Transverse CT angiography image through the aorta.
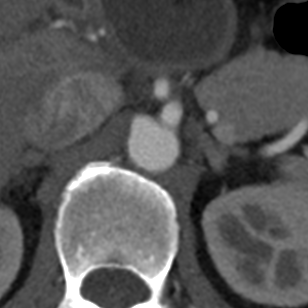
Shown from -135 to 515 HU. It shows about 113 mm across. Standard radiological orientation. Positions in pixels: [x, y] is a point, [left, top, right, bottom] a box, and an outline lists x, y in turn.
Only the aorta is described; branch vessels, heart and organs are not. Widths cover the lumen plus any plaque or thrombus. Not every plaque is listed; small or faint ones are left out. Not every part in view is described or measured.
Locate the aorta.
[130, 126, 176, 170].
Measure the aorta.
Measuring 18 by 16 mm.
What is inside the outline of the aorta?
Lumen: near 270 HU.
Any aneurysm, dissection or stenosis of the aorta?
No aneurysm, dissection or stenosis.